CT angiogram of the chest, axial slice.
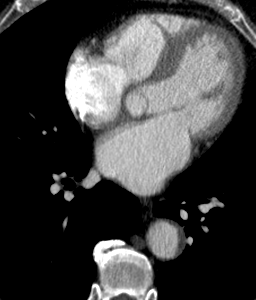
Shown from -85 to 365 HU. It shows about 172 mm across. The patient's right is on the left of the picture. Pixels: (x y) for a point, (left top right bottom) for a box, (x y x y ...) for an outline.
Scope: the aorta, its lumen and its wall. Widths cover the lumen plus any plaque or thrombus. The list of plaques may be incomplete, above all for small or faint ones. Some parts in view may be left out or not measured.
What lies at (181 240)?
Non-calcified plaque or thrombus in the descending thoracic aorta.
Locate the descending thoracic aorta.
(149 221 185 257).
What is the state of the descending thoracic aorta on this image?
Not aneurysmal, dissected or narrowed.
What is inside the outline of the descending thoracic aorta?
Lumen: outline (163 222 172 226 176 231 176 245 173 254 168 257 165 253 164 256 156 254 152 248 152 236 155 226 156 225 160 230 161 226 159 223). Non-calcified plaque or thrombus: outline (169 222 176 224 182 230 185 238 182 250 176 255 174 255 174 252 177 245 177 231 168 223), on the left side, near 30 HU.
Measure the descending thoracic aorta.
Measuring 25 by 24 mm.